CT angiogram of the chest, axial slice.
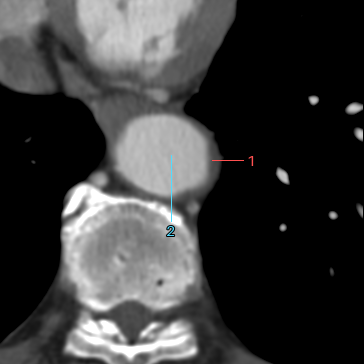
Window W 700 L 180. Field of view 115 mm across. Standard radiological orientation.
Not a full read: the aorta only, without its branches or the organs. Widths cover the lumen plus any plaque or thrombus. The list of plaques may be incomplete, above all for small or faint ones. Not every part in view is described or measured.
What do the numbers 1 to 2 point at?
1. Non-calcified wall material in the descending thoracic aorta.
2. Lumen of the descending thoracic aorta.
No aneurysm, dissection or stenosis here. Non-calcified plaque or thrombus.